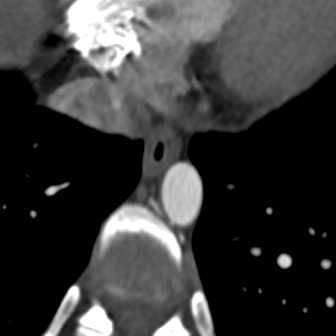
CT angiogram of the aorta, axial slice.
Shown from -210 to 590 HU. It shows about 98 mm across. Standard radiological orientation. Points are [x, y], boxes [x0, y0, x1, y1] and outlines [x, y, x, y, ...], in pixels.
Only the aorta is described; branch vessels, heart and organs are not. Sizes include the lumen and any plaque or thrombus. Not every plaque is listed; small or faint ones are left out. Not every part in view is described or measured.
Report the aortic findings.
Aorta: outline [176, 165, 191, 167, 201, 184, 198, 207, 189, 221, 174, 221, 162, 199, 167, 172]
- finding: single lumen, without aneurysm or stenosis
- size: short axis about 11 mm (oblique cut)